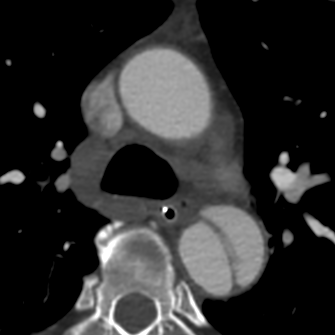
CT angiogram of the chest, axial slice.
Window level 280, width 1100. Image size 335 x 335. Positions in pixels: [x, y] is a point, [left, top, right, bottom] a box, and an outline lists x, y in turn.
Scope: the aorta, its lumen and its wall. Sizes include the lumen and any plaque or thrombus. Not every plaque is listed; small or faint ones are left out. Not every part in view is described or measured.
Findings:
Ascending aorta [119, 49, 210, 138]: single lumen, without aneurysm or stenosis.
Descending aorta [179, 205, 263, 294]: dissection, with two lumens. True lumen: outline [197, 222, 203, 222, 214, 233, 219, 233, 231, 252, 226, 257, 233, 266, 232, 283, 226, 294, 207, 292, 190, 277, 181, 261, 179, 240, 183, 232], along the right posterior wall. False lumen: outline [212, 205, 230, 205, 242, 210, 254, 220, 261, 232, 263, 261, 246, 285, 236, 282, 234, 256, 225, 243, 222, 231, 202, 214, 202, 210], on the left anterior side, about 380 HU.
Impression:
Dissection of the descending aorta. The ascending aorta is spared here and on the rest of the scan: Stanford type B.